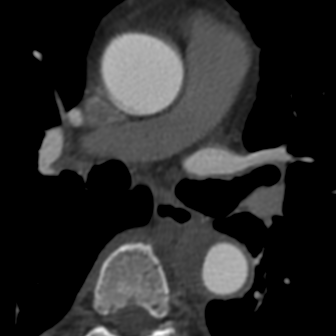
Axial CT angiography image of the chest.
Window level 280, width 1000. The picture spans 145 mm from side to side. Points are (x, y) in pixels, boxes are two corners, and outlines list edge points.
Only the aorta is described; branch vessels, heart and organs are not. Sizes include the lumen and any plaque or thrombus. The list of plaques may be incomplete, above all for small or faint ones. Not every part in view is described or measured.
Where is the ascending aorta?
Outline (129, 33) (146, 34) (161, 40) (181, 61) (182, 80) (178, 92) (168, 105) (154, 113) (135, 114) (122, 110) (110, 98) (102, 78) (102, 58) (105, 50) (113, 39).
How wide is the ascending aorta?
About 35 mm across.
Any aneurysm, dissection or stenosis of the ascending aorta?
Slightly wide (borderline), with no dissection or stenosis.
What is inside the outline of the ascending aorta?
Lumen: about 440 HU.
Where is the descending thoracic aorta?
Outline (196, 229) (215, 232) (245, 256) (246, 278) (237, 290) (231, 293) (216, 293) (199, 289) (183, 277) (175, 261) (175, 250) (179, 241) (188, 232).
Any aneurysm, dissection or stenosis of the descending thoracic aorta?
Single lumen, without aneurysm or stenosis.
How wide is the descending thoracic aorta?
About 25 mm wide, cut at a slant.
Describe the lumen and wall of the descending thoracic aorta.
Lumen: (225, 269), on the left posterior side. Non-calcified wall material: outline (196, 229) (210, 230) (224, 240) (213, 245) (202, 262) (201, 278) (205, 289) (192, 286) (183, 277) (175, 261) (175, 250) (179, 241) (188, 232), on the right anterior side, about 40 HU.